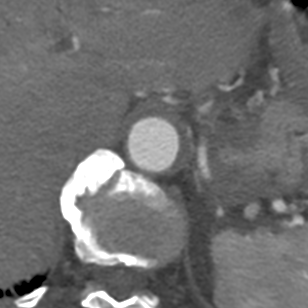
CT angiography of the aorta, axial slice.
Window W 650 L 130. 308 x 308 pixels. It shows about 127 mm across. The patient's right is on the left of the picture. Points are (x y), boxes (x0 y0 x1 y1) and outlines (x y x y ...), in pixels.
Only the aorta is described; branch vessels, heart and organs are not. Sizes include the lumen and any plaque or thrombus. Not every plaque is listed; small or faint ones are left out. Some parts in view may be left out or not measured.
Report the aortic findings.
Aorta (129 119 177 168): single lumen, without aneurysm or stenosis, about 21 mm across.